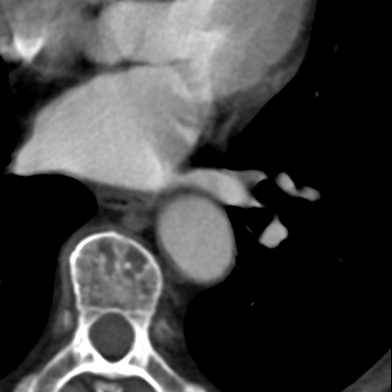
Axial CT angiography image of the chest.
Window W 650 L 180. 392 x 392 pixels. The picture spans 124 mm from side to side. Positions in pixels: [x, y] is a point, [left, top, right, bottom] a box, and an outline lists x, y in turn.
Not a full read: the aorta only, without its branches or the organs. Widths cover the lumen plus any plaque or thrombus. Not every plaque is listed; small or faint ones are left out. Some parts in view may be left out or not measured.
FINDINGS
Descending aorta [160, 196, 231, 282]: single lumen, without aneurysm or stenosis, short axis about 23 mm (oblique cut). Non-calcified plaque or thrombus: [170, 262], on the right posterior side, about 40 HU.
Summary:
No aneurysm, dissection or stenosis here. Atherosclerosis, with non-calcified plaque or thrombus.